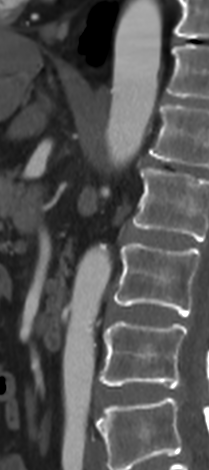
CT angiography of the abdomen, sagittal view.
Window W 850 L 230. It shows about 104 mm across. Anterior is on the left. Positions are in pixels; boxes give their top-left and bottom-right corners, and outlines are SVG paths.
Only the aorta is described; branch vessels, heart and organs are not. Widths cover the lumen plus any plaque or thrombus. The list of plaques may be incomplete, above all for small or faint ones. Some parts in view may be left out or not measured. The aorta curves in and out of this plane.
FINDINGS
Aorta from the descending thoracic part to the diaphragm outline M138 0L151 1L156 7L159 21L158 68L155 72L154 98L138 145L126 158L116 161L112 156L108 140L113 103L112 86L115 82L116 39L123 16Z: single lumen, without aneurysm or stenosis, greatest width here about 22 mm.
Abdominal aorta outline M99 244L105 245L102 252L107 258L109 270L97 302L95 332L91 336L96 345L92 349L91 383L83 424V445H64L68 424L64 357L72 315L73 292L84 258Z: no aneurysm, dissection or stenosis, greatest width here about 14 mm.
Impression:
No aneurysm, dissection or stenosis here.